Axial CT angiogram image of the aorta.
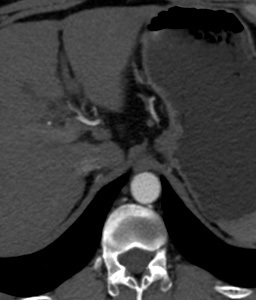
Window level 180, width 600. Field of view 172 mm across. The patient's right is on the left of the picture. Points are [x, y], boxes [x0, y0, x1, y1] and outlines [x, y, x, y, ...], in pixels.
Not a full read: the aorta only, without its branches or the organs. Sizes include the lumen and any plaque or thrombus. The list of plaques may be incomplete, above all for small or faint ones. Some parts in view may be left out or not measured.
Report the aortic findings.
[{"segment": "aorta", "location": "[132, 173, 158, 202]", "finding": "unremarkable", "size": "measuring 20 by 18 mm", "lumen": "about 280 HU"}]